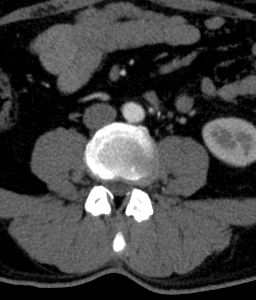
CT angiogram of the abdomen, axial slice.
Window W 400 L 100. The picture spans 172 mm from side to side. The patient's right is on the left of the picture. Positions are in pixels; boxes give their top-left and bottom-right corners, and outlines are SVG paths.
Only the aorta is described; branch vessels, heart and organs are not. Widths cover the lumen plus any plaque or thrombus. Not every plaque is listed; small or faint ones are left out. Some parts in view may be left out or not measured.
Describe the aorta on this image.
Abdominal aorta: x1=123 y1=103 x2=143 y2=121
- finding: not aneurysmal, dissected or narrowed
- size: 15 x 12 mm
- lumen: about 200 HU